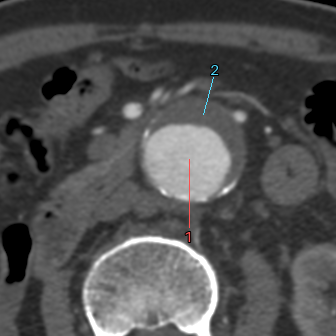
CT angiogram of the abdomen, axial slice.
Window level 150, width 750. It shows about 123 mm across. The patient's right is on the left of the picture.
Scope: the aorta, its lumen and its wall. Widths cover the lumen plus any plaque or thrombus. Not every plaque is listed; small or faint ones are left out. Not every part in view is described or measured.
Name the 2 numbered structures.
1. Patent lumen of the abdominal aorta.
2. Non-calcified wall material in the abdominal aorta.
Aneurysm of the abdominal aorta. Non-calcified plaque or thrombus.